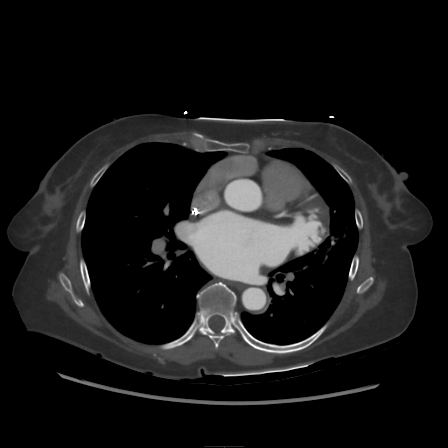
CT of the chest, axial slice.
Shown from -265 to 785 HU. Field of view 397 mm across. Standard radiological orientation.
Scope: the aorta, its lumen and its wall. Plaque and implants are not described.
The image passes through the ascending aorta and descending thoracic aorta.
Summary:
This is an arterial-phase CT angiogram. Attenuation in the aorta is near 490 HU. No aneurysm or dissection.